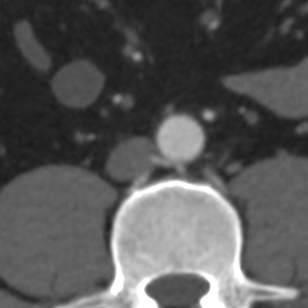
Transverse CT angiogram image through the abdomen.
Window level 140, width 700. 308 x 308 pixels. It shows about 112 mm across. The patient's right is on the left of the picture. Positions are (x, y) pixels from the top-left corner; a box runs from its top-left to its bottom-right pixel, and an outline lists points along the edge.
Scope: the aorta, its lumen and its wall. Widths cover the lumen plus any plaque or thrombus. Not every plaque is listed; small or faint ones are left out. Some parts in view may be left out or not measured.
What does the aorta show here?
Abdominal aorta: outline (173, 117) (184, 117) (199, 129) (201, 145) (191, 157) (169, 157) (159, 145) (159, 131)
- finding: unremarkable
- size: diameter about 15 mm